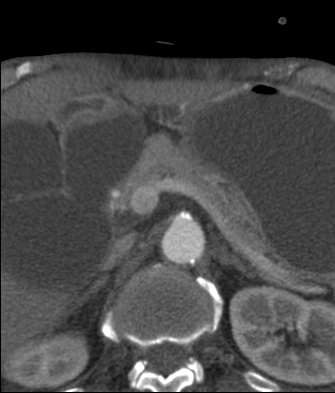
CT angiography of the abdomen, axial slice.
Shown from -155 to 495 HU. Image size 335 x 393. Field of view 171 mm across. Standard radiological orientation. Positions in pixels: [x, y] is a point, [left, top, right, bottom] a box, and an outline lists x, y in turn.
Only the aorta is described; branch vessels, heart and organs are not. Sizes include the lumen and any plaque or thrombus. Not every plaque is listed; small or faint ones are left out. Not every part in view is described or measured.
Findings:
Abdominal aorta outline [182, 214, 188, 214, 202, 232, 202, 250, 195, 264, 173, 262, 161, 253, 160, 231, 162, 226, 173, 217]: not aneurysmal, dissected or narrowed, diameter about 24 mm. Non-calcified plaque or thrombus: [166, 226], on the right anterior side.
Impression:
No aneurysm, dissection or stenosis here. Atherosclerosis, with non-calcified plaque or thrombus.